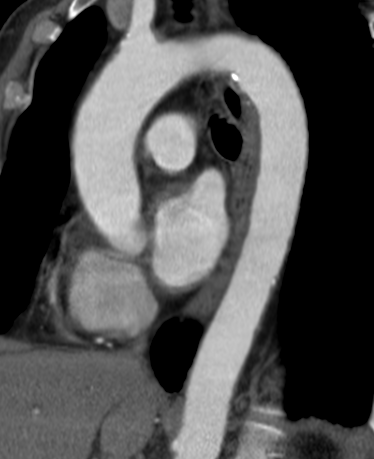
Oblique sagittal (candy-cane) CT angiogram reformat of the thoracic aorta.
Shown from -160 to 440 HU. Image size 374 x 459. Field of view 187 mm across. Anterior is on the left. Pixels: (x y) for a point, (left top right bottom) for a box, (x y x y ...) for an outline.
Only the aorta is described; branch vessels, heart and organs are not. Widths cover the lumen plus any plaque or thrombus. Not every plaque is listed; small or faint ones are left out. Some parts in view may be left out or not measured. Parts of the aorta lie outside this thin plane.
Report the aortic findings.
Aorta from the ascending part to the diaphragm (74 31 306 458): single lumen, without aneurysm or stenosis, greatest width here about 31 mm. Non-calcified wall material: (116 47); (222 75); outline (226 31 243 31 245 34 252 34 256 40 247 40 240 35 230 33 227 35). Calcified plaque: (235 77).